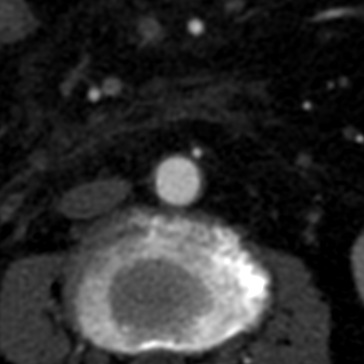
Transverse CT angiography image through the abdomen.
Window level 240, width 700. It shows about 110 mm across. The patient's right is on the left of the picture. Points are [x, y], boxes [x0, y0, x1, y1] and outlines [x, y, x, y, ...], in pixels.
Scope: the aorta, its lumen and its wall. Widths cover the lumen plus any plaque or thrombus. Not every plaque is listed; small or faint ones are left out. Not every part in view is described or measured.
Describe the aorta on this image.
Abdominal aorta: outline [168, 158, 188, 158, 197, 172, 197, 190, 183, 204, 165, 201, 156, 189, 156, 172]
- finding: not aneurysmal, dissected or narrowed
- size: 15 x 13 mm